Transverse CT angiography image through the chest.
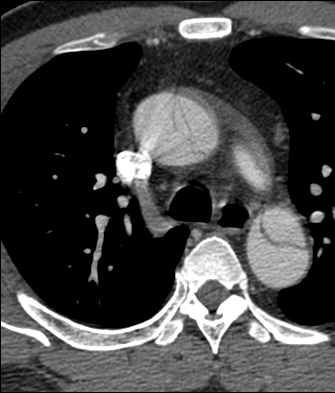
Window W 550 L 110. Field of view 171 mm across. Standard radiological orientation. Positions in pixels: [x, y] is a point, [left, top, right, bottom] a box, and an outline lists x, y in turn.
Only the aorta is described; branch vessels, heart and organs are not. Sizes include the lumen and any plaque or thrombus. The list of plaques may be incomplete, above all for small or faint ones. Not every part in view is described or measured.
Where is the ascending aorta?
Outline [160, 93, 178, 94, 197, 102, 213, 117, 216, 143, 202, 159, 186, 164, 164, 164, 160, 161, 153, 161, 148, 152, 140, 146, 134, 126, 136, 110, 149, 97].
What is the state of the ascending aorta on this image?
Dissection, with two lumens.
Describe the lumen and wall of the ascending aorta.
True lumen: [203, 133], along the left wall, near 200 HU. False lumen: outline [149, 97, 190, 125, 190, 137, 186, 139, 190, 140, 190, 143, 204, 156, 202, 159, 186, 164, 164, 164, 159, 160, 161, 154, 151, 159, 149, 157, 148, 150, 152, 148, 152, 142, 156, 140, 157, 136, 150, 137, 141, 143, 136, 136, 134, 126, 136, 110], along the right posterior wall, near 210 HU.
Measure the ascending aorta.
Short axis about 36 mm (oblique cut).
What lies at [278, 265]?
False lumen of the descending thoracic aorta.
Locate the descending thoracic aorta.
Outline [268, 208, 282, 208, 295, 216, 306, 244, 307, 265, 304, 272, 294, 282, 284, 286, 269, 286, 262, 282, 254, 273, 249, 262, 250, 228, 253, 220].
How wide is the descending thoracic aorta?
About 31 mm wide, cut at a slant.
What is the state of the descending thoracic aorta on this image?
Dissected, with a true and a false lumen.
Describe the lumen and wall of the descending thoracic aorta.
True lumen: outline [268, 208, 270, 210, 273, 208, 287, 210, 298, 219, 296, 221, 305, 243, 302, 247, 296, 243, 291, 244, 288, 241, 273, 239, 266, 233, 258, 216], on the anterior side, about 210 HU. False lumen: [278, 265], along the posterior wall, about 210 HU.
The ascending aorta is involved: Stanford type A.